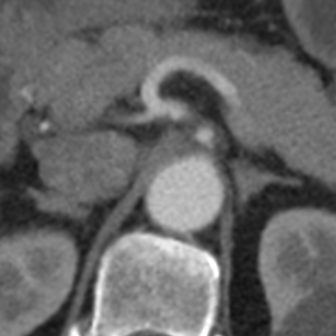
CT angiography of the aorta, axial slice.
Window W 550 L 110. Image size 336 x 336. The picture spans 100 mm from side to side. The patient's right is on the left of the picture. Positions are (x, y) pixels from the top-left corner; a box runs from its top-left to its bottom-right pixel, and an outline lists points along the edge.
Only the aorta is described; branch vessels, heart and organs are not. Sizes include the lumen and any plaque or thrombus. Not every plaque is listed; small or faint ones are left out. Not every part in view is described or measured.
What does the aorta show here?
Aorta: (149, 157)-(220, 228)
- finding: normal
- size: 23 x 20 mm